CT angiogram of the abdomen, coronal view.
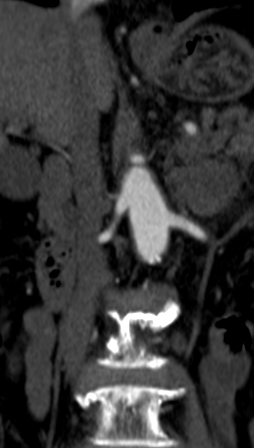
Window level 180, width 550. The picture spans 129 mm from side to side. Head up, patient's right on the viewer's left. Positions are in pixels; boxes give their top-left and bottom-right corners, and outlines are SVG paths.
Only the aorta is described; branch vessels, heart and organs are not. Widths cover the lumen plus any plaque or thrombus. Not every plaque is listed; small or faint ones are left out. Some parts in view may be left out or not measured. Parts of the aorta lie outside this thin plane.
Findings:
Abdominal aorta outline M133 167L147 169L165 207L174 214L172 225L167 231V243L160 253L161 259L158 264H148L140 254L133 234L129 209L124 207L120 195L124 179Z: single lumen, without aneurysm or stenosis, up to about 20 mm wide on this picture.
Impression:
No aneurysm, dissection or stenosis here.